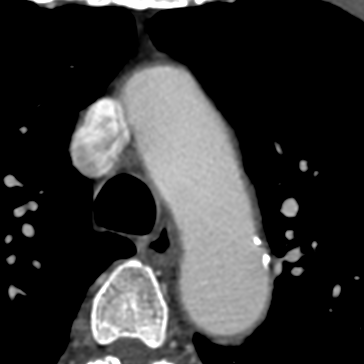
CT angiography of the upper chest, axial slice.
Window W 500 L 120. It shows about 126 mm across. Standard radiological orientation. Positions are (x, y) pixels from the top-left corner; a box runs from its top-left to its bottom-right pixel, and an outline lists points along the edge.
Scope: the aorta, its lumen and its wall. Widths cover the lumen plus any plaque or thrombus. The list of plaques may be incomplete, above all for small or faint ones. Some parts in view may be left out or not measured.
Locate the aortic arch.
Outline (153, 66) (182, 68) (219, 117) (250, 202) (254, 229) (269, 254) (269, 289) (263, 310) (254, 325) (238, 337) (218, 337) (190, 322) (180, 308) (183, 258) (180, 231) (137, 150) (137, 140) (129, 130) (122, 100) (127, 81) (136, 72).
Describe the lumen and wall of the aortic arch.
Lumen: near 230 HU. Wall calcification: (257, 241); (266, 258).
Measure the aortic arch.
Seen along its length, about 31 mm in width.
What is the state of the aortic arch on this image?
No aneurysm, dissection or stenosis.